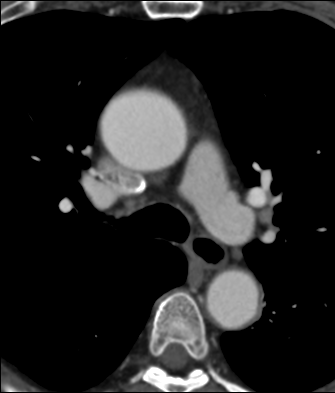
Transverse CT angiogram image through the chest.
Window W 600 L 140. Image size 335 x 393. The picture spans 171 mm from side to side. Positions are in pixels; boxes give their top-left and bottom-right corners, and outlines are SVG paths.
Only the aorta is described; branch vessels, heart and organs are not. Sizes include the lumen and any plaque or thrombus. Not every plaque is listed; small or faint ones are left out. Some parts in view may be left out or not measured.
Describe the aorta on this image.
Ascending aorta: outline M131 93L156 94L169 101L177 110L185 130L184 147L170 163L151 169L127 167L106 146L102 134V119L106 110L117 98Z
- finding: mildly dilated
- size: diameter about 42 mm
- patent lumen: about 260 HU
Descending aorta: outline M226 272H241L251 280L256 288V307L253 315L237 325L222 324L208 307L211 286L219 276Z
- finding: no aneurysm, dissection or stenosis
- size: measuring 28 by 25 mm
- patent lumen: about 240 HU